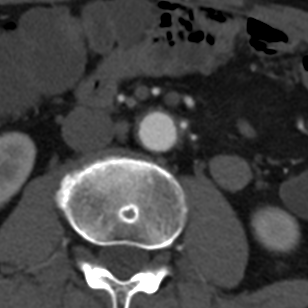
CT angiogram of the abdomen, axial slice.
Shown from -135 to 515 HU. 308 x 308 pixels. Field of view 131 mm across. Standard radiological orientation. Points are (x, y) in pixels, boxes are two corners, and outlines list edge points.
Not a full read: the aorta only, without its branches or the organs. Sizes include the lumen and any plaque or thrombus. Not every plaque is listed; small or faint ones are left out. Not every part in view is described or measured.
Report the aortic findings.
Abdominal aorta: (139, 113)-(174, 150)
- finding: single lumen, without aneurysm or stenosis
- size: measuring 17 by 15 mm